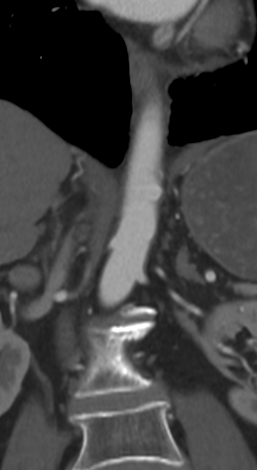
Coronal CT angiogram reformat of the abdominal aorta.
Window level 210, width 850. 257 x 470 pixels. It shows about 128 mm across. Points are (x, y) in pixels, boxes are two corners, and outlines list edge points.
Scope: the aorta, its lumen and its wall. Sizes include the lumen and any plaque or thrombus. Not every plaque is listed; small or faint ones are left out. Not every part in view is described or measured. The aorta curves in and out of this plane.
FINDINGS
Aorta from the diaphragm to the abdominal part outline (148, 112) (154, 112) (152, 115) (156, 117) (158, 127) (158, 150) (151, 172) (159, 187) (159, 195) (152, 203) (154, 228) (143, 254) (142, 275) (132, 280) (131, 286) (117, 301) (106, 301) (101, 282) (115, 250) (113, 240) (124, 218) (132, 162): no aneurysm, dissection or stenosis, cut off-center by this plane.
Conclusion:
No aneurysm, dissection or stenosis here.